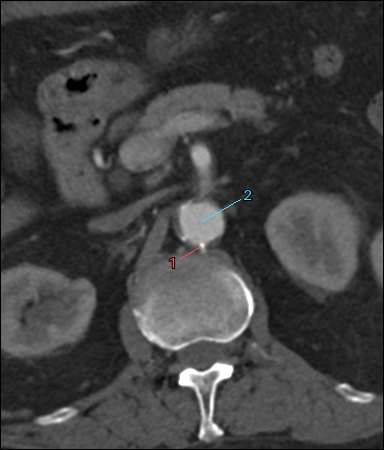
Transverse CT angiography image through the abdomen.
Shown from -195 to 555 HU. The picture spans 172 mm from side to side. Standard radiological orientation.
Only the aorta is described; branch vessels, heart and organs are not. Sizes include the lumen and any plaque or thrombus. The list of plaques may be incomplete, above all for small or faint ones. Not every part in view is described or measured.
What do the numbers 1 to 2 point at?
1. Calcified plaque in the abdominal aorta.
2. Lumen of the abdominal aorta.
No aneurysm, dissection or stenosis here. Atherosclerosis, with calcified plaque.